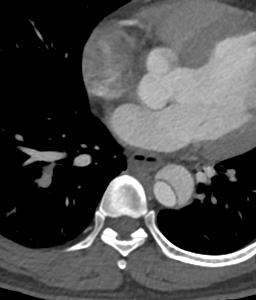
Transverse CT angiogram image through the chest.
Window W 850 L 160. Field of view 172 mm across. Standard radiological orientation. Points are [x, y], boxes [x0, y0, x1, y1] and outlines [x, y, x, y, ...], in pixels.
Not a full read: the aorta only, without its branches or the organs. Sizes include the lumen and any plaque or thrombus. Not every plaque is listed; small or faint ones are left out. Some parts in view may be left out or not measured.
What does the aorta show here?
Descending thoracic aorta: outline [168, 165, 183, 167, 192, 178, 191, 193, 183, 203, 165, 205, 156, 198, 154, 193, 156, 175]
- finding: dissected, with a true and a false lumen
- size: measuring 28 by 26 mm
- true lumen: outline [157, 181, 166, 183, 172, 190, 176, 201, 173, 205, 165, 205, 156, 198, 154, 185], on the right posterior side
- false lumen: outline [168, 165, 183, 167, 192, 178, 191, 193, 183, 203, 178, 203, 176, 190, 166, 179, 156, 178, 157, 173], along the left anterior wall, about 270 HU